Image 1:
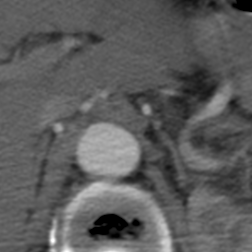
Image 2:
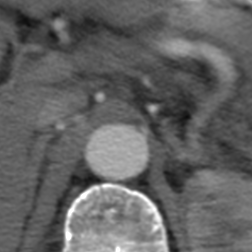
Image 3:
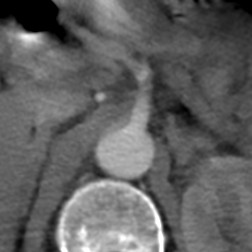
CT angiogram of the aorta, axial stack going downward.
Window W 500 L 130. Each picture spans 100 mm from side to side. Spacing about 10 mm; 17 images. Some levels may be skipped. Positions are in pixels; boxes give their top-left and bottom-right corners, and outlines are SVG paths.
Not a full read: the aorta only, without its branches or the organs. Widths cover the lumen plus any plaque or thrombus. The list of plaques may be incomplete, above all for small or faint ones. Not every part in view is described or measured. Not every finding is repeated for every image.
Image 2. Aorta outline M113 123L127 124L146 138L148 160L134 176L122 179L102 176L86 160L88 136L100 126Z: not aneurysmal, dissected or narrowed, diameter about 24 mm.
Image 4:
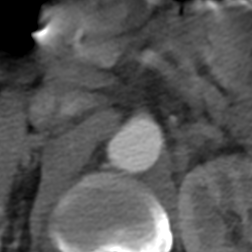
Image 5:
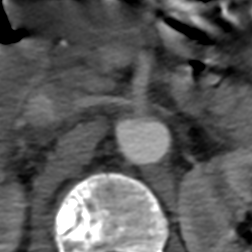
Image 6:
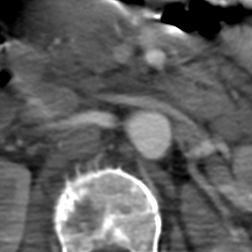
Image 4. Aorta outline M130 121H151L158 126L161 134L158 157L142 171L129 172L116 166L108 157V143Z: single lumen, without aneurysm or stenosis, measuring 23 by 19 mm.
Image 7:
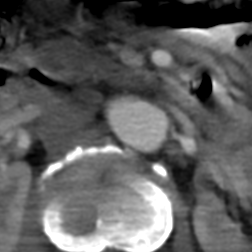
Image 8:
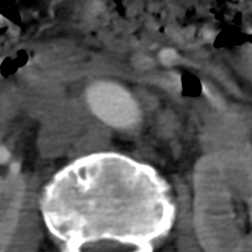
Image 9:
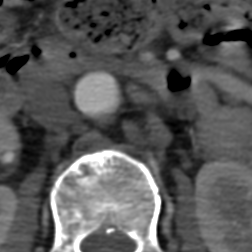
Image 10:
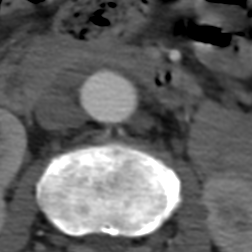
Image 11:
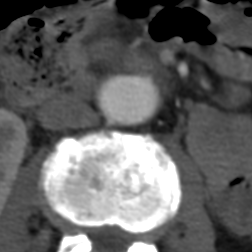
Image 10. Abdominal aorta outline M103 72H114L127 80L134 89L133 109L118 122L98 120L81 103V89L85 82Z: no aneurysm, dissection or stenosis, diameter about 21 mm.
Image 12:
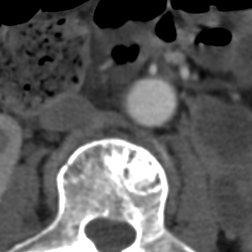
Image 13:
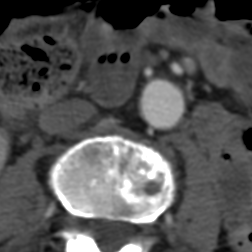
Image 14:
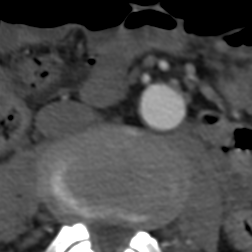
Image 14. Abdominal aorta outline M156 84L166 85L183 99V117L174 127H153L140 114V95L147 87Z: no aneurysm, dissection or stenosis, measuring 19 by 17 mm.
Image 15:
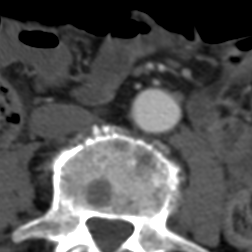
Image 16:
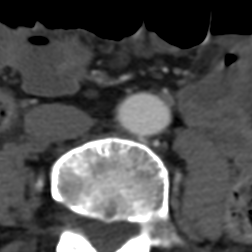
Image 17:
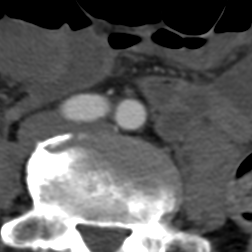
Image 16. Abdominal aorta outline M135 94L155 96L168 108L170 119L161 130L137 135L122 125L118 110Z: not aneurysmal, dissected or narrowed, about 16 mm wide, cut at a slant.
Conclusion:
No aneurysm, dissection or stenosis on these images.